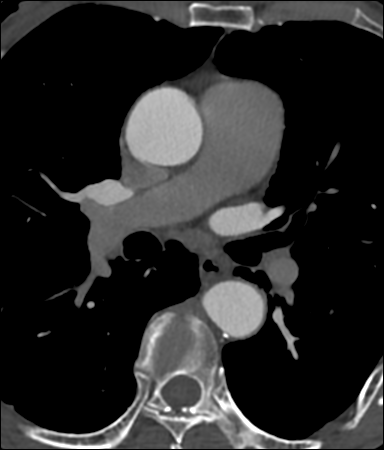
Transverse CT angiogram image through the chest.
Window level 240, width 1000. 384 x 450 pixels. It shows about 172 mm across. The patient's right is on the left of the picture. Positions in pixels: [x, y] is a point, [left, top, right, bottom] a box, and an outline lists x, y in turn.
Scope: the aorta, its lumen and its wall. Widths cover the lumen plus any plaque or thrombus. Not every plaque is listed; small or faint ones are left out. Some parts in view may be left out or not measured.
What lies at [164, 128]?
Patent lumen of the proximal ascending aorta.
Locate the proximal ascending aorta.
[125, 89, 203, 165].
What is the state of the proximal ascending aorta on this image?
Borderline calibre; not dissected or narrowed.
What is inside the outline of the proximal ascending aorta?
Patent lumen: near 440 HU.
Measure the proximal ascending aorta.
35 x 34 mm.
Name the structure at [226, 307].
Patent lumen of the descending aorta.
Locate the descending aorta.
[204, 282, 263, 336].
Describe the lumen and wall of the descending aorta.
Patent lumen: about 420 HU.
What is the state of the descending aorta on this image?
No aneurysm, dissection or stenosis.
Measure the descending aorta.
27 x 24 mm.